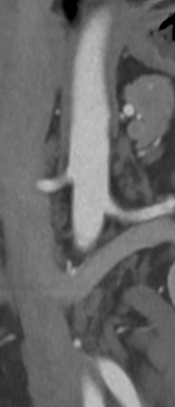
Coronal CT angiogram reformat of the abdominal aorta.
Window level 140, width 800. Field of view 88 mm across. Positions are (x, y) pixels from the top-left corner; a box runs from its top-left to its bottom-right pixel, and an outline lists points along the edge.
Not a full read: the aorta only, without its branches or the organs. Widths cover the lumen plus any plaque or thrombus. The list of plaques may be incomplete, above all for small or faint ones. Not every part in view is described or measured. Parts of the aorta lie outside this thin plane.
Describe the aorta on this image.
Aorta from the descending thoracic part to the abdominal part: (66, 20)-(112, 246)
- finding: normal
- size: up to about 19 mm wide on this picture